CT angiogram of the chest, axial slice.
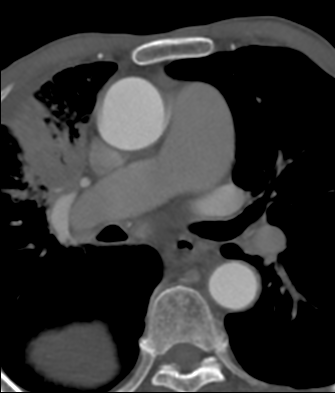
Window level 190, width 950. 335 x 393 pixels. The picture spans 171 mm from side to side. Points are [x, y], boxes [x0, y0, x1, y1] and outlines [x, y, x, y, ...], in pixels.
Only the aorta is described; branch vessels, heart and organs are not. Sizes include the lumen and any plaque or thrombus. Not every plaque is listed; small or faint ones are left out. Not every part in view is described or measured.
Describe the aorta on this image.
Proximal ascending aorta outline [124, 79, 139, 79, 150, 84, 158, 94, 163, 108, 163, 121, 159, 135, 151, 142, 137, 148, 118, 147, 106, 140, 101, 133, 103, 105, 106, 96, 116, 83]: single lumen, without dissection or stenosis; this cut does not show the true width, short axis about 32 mm (oblique cut).
Descending thoracic aorta outline [230, 263, 244, 266, 251, 272, 254, 279, 252, 299, 240, 307, 228, 307, 221, 304, 210, 290, 210, 281, 215, 272]: not aneurysmal, dissected or narrowed, 23 x 23 mm.